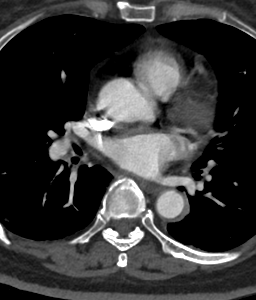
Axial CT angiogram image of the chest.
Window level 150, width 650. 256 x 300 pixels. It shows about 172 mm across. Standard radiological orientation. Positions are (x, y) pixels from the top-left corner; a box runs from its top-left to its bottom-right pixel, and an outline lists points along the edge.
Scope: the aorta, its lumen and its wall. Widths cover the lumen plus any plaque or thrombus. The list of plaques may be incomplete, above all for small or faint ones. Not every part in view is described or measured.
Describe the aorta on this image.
Descending thoracic aorta (157, 191)-(184, 218): not aneurysmal, dissected or narrowed, about 19 mm across.